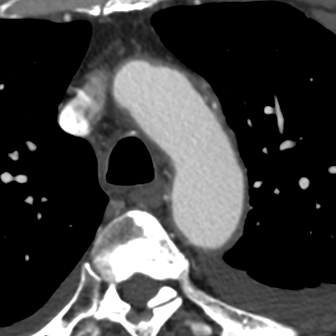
Transverse CT angiogram image through the upper chest.
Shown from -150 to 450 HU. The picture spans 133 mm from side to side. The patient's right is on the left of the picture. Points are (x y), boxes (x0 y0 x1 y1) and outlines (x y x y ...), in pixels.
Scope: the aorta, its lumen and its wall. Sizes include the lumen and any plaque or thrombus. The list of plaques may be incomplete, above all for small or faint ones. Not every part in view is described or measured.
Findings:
Aortic arch outline (143 55 169 57 192 72 206 87 221 111 226 130 237 142 247 179 245 223 242 231 223 247 197 249 177 234 173 225 175 177 170 160 114 95 117 73): not aneurysmal, dissected or narrowed, cut lengthwise, about 29 mm wide. Contrast-filled lumen: near 300 HU. Non-calcified plaque or thrombus: outline (143 55 169 57 192 72 204 84 207 92 201 97 175 69 151 66 145 61 136 60); outline (227 132 237 142 247 179 245 191 241 172 226 139); (240 225).
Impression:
No aneurysm, dissection or stenosis here. Atherosclerosis, with non-calcified plaque or thrombus.